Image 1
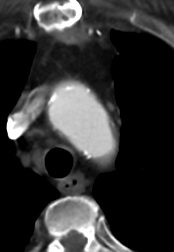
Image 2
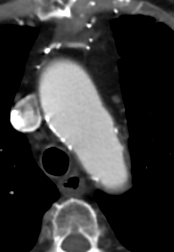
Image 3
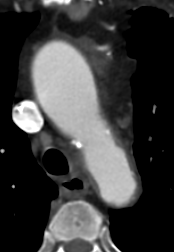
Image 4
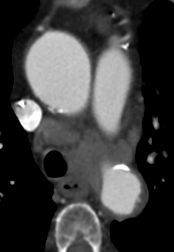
Axial CT angiography series of the aorta from top to bottom.
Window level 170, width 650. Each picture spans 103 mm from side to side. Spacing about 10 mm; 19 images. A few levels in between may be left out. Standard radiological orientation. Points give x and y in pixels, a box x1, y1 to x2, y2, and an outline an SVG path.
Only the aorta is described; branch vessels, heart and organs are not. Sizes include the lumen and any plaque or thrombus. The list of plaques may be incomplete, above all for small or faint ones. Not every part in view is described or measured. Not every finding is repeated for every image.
Image 2. Aortic arch outline M60 61L78 65L85 72L101 105L119 129L116 138L122 146V160L126 169V180L120 186L107 187L92 179L77 153L69 149L50 129L41 112V76L47 66Z: not aneurysmal, dissected or narrowed, seen along its length, about 34 mm in width. Wall calcification: (x=47, y=118); (x=96, y=178).
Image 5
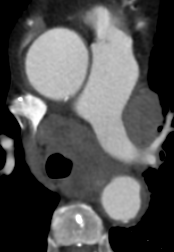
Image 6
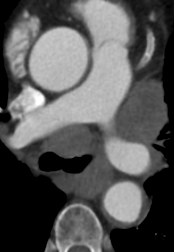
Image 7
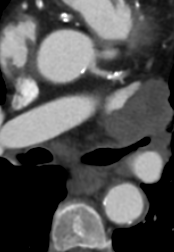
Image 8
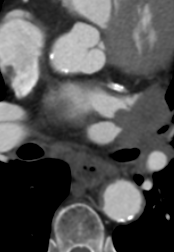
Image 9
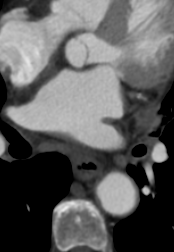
Image 8. Descending thoracic aorta x1=100 y1=181 x2=140 y2=221: single lumen, without aneurysm or stenosis, 25 x 24 mm. Non-calcified wall material: (x=102, y=202), on the right side. Wall calcification: (x=121, y=219), on the posterior side; (x=130, y=217), along the left posterior wall.
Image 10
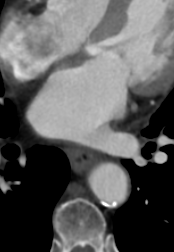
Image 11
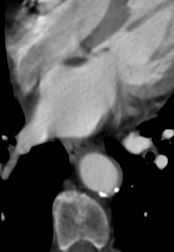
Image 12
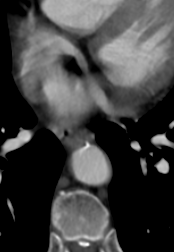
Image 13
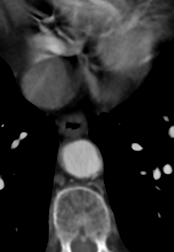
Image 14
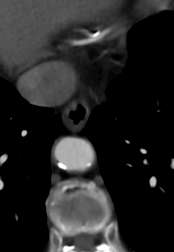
Image 13. Descending thoracic aorta x1=63 y1=141 x2=99 y2=179: not aneurysmal, dissected or narrowed, 25 x 20 mm.
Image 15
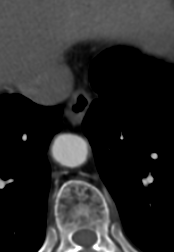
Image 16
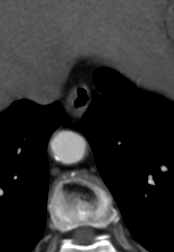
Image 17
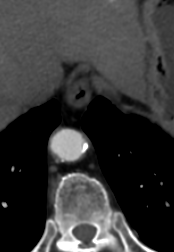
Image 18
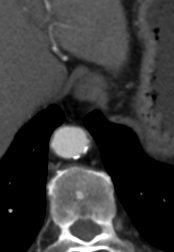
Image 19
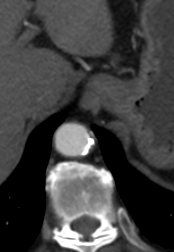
Image 18. Aorta x1=52 y1=128 x2=88 y2=157: no aneurysm, dissection or stenosis, 22 x 18 mm. Wall calcification: (x=85, y=148), on the left posterior side.
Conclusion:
Borderline calibre of the ascending aorta, seen from images 4 to 5. No dissection or stenosis on these images. Atherosclerosis, with calcified and non-calcified wall material.